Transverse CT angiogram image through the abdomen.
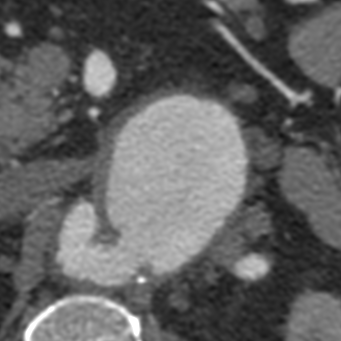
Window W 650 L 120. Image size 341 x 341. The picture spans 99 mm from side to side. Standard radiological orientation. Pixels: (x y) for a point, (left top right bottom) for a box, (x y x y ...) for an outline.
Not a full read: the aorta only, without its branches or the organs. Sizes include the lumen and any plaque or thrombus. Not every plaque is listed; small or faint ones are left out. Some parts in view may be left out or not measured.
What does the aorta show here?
[{"segment": "abdominal aorta", "location": "outline (172 96 216 103 235 120 244 145 244 185 235 207 177 268 156 270 140 263 119 284 69 275 59 261 63 221 78 204 87 204 95 215 92 239 103 246 119 242 121 230 107 212 116 141 133 117)", "finding": "aneurysmal dilatation", "size": "about 39 mm wide, cut at a slant", "lumen": "near 220 HU"}]